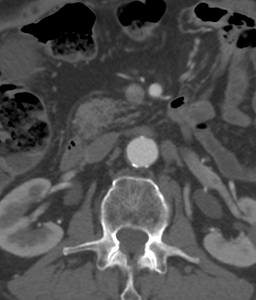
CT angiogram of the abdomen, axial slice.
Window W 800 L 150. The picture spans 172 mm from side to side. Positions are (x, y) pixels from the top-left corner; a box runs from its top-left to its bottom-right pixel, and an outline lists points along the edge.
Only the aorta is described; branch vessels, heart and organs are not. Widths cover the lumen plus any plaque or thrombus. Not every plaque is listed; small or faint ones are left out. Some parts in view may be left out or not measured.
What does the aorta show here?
Abdominal aorta (127, 135)-(157, 167): no aneurysm, dissection or stenosis, measuring 22 by 21 mm. Wall calcification: (134, 165), along the right posterior wall.